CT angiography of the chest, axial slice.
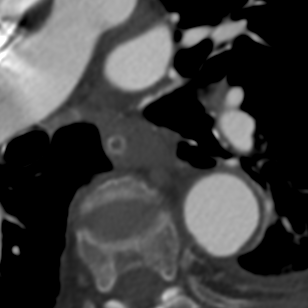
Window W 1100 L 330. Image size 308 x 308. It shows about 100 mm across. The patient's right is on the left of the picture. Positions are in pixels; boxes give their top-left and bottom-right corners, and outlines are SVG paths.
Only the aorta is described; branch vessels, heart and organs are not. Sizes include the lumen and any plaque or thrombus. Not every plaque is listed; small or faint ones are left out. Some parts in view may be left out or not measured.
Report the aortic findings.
Descending thoracic aorta x1=185 y1=174 x2=258 y2=255: no aneurysm, dissection or stenosis, measuring 26 by 24 mm.